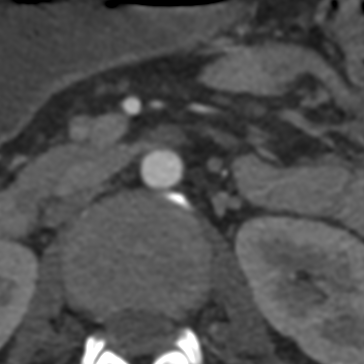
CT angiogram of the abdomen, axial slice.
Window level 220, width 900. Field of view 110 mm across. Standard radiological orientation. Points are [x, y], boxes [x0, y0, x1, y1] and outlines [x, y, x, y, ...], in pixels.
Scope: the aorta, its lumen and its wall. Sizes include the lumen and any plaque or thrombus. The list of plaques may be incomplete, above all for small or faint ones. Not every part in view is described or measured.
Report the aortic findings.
Abdominal aorta [143, 151, 180, 187]: unremarkable, about 12 mm across. Contrast-filled lumen: about 350 HU.